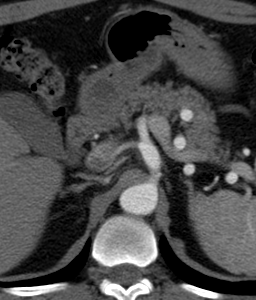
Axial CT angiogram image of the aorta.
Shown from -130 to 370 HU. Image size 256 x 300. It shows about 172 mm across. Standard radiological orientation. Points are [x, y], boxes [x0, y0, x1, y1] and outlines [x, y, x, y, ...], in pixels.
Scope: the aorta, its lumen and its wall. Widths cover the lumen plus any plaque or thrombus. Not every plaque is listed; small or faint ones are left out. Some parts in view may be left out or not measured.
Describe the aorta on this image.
Aorta: [122, 183, 158, 213]
- finding: single lumen, without aneurysm or stenosis
- size: about 21 mm wide, cut at a slant